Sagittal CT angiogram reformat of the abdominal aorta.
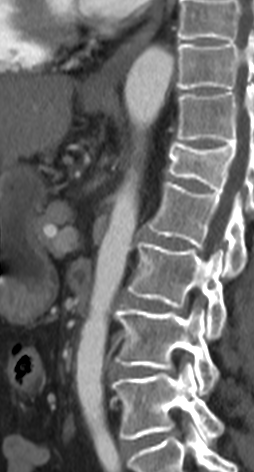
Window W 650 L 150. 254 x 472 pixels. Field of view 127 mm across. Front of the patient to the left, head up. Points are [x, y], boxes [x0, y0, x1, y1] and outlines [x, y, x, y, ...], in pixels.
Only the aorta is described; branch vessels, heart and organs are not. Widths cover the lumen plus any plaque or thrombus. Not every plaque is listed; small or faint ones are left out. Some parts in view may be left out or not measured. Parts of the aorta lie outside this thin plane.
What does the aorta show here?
[{"segment": "aorta", "location": "[125, 49, 175, 125]", "finding": "single lumen, without aneurysm or stenosis", "size": "greatest width here about 20 mm"},
{"segment": "abdominal aorta", "location": "outline [131, 175, 135, 175, 134, 228, 121, 277, 104, 313, 105, 334, 99, 406, 102, 426, 107, 433, 96, 436, 93, 435, 93, 429, 78, 390, 78, 352, 84, 326, 92, 311, 99, 252, 112, 221, 116, 195]", "finding": "not aneurysmal, dissected or narrowed", "size": "only partly in this plane"}]